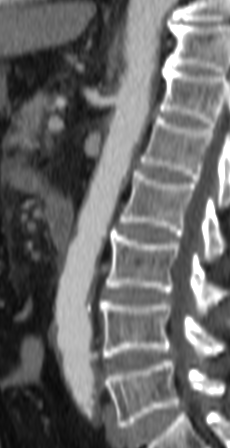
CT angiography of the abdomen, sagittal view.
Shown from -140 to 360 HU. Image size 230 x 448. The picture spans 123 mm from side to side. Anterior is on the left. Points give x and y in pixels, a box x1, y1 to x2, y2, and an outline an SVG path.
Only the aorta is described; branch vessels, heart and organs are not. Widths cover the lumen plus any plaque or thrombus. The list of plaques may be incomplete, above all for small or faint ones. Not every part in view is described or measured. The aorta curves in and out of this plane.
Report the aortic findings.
[{"segment": "aorta from the descending thoracic part to the abdominal part", "location": "outline M132 0H174L156 27L147 112L93 260L92 275L97 280L91 307L96 345L92 350L99 371L91 372L89 397H76L66 373L59 371L53 343L58 328L52 307L103 156L116 111L113 99L128 72L126 42Z", "finding": "no aneurysm, dissection or stenosis", "size": "up to about 21 mm wide on this picture", "non-calcified wall material": "(x=60, y=358); outline M93 276H96L97 280L93 293L94 301L91 303L85 300Z; outline M92 358L97 363L98 371H92L89 366V361Z"}]